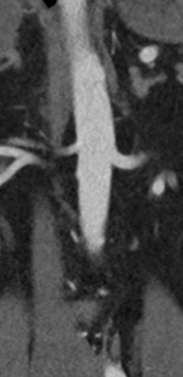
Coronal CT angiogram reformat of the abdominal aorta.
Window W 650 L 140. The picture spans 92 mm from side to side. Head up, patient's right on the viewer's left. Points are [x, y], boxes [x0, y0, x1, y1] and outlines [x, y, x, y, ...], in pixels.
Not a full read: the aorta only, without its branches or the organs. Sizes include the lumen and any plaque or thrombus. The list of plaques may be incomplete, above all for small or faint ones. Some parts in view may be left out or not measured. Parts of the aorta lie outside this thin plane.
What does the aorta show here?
Aorta from the diaphragm to the abdominal part [73, 47, 120, 247]: normal, up to about 18 mm wide on this picture.